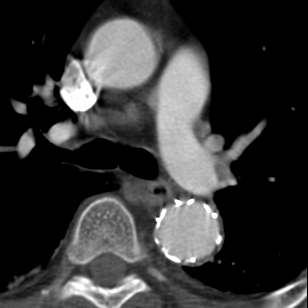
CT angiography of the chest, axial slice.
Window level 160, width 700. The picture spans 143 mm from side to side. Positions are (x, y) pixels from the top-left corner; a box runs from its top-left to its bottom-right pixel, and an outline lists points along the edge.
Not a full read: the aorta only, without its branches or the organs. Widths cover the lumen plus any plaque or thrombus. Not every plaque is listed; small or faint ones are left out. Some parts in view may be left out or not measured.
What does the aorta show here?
Ascending aorta outline (115, 19) (131, 19) (137, 22) (146, 31) (153, 44) (156, 64) (151, 73) (138, 85) (115, 87) (96, 86) (93, 83) (88, 57) (90, 40) (101, 26): single lumen, without aneurysm or stenosis, measuring 33 by 32 mm. Contrast-filled lumen: near 290 HU.
Descending aorta outline (193, 204) (202, 205) (203, 211) (218, 224) (218, 237) (213, 249) (207, 255) (188, 257) (181, 257) (164, 250) (155, 241) (155, 231) (161, 226) (167, 211) (170, 208): not aneurysmal, dissected or narrowed, 29 x 25 mm. Contrast-filled lumen: about 290 HU. A ring of very dense spots lines the wall, from a stent or heavy calcification.